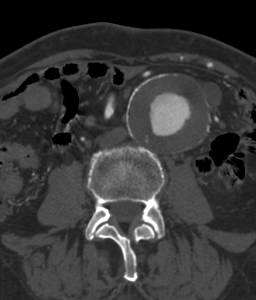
Axial CT angiogram image of the abdomen.
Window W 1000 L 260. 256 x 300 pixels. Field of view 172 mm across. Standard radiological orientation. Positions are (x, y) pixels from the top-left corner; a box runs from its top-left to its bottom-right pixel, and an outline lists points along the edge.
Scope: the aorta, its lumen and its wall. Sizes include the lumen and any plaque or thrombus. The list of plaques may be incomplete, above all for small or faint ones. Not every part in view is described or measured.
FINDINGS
Abdominal aorta (125, 74)-(209, 154): aneurysm, measuring 57 by 54 mm. Contrast-filled lumen: outline (163, 93) (173, 93) (183, 97) (186, 99) (190, 111) (189, 117) (184, 121) (181, 128) (168, 135) (155, 134) (152, 129) (150, 118) (151, 103) (156, 96). Non-calcified wall material: (141, 122), near 40 HU.
Conclusion:
Aneurysm of the abdominal aorta. Non-calcified plaque or thrombus.